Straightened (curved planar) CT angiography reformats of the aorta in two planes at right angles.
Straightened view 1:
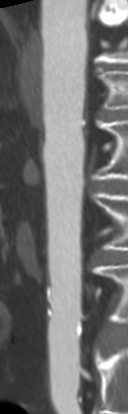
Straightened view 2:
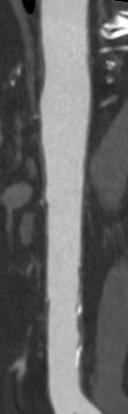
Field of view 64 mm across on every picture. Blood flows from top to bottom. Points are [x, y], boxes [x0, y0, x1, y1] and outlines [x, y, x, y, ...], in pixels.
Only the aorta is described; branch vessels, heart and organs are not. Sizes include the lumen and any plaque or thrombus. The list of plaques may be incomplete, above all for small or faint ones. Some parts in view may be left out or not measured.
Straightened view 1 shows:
Aorta from the descending thoracic part to the abdominal part outline [42, 0, 87, 0, 84, 98, 87, 104, 80, 230, 82, 326, 79, 345, 82, 373, 77, 393, 83, 400, 78, 405, 81, 412, 77, 413, 57, 413, 50, 397, 49, 317, 46, 312, 48, 234, 42, 159, 45, 128, 40, 63]: single lumen, without aneurysm or stenosis, up to about 23 mm wide on this picture. Wall calcification: [79, 330].
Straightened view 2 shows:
Aorta from the descending thoracic part to the abdominal part outline [41, 0, 88, 0, 90, 107, 83, 168, 79, 279, 82, 308, 79, 316, 82, 344, 79, 386, 88, 401, 73, 413, 54, 413, 48, 391, 49, 305, 44, 297, 47, 290, 48, 208, 44, 198, 45, 159, 39, 117, 43, 89]: no aneurysm, dissection or stenosis, greatest width here about 25 mm. Wall calcification: [77, 353].
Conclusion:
No aneurysm, dissection or stenosis here. Atherosclerosis, with calcified plaque.